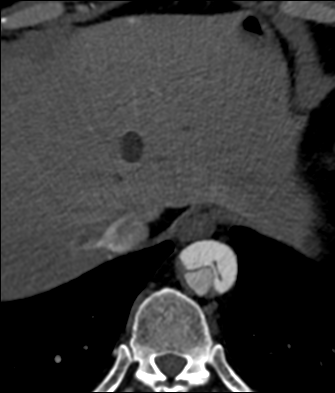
Axial CT angiography image of the chest.
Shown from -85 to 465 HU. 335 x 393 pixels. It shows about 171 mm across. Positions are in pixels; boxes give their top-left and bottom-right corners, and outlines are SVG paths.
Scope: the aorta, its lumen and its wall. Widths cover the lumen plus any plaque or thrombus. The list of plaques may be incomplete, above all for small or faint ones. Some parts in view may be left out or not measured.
FINDINGS
Descending aorta x1=177 y1=240 x2=236 y2=292: dissection, measuring 32 by 27 mm. True lumen: outline M203 267L209 270L214 279L205 283L209 285L205 292H196L187 283L185 274Z, on the right posterior side. False lumen: outline M204 240L226 245L235 256V279L227 290L217 291L211 284L215 279L210 272L211 266H197L189 269L181 258L182 252L188 246Z, along the left anterior wall, about 300 HU. Non-calcified plaque or thrombus: (x=181, y=270), on the right side.
IMPRESSION
Dissection of the descending aorta.